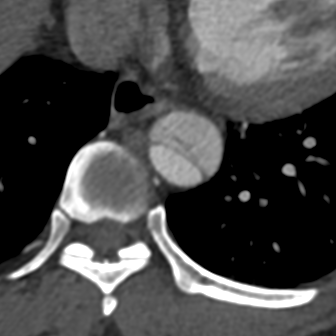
CT angiography of the chest, axial slice.
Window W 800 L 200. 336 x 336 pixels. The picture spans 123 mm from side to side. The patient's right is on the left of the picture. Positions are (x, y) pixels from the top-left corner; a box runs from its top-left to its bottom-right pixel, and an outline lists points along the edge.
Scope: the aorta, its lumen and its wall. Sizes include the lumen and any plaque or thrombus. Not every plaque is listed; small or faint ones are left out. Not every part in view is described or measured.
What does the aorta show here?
Descending thoracic aorta: outline (172, 112) (204, 118) (215, 127) (220, 140) (220, 155) (215, 169) (193, 184) (169, 181) (150, 158) (152, 131)
- finding: dissection, with two lumens
- size: measuring 27 by 26 mm
- true lumen: outline (162, 141) (170, 141) (189, 154) (191, 162) (198, 165) (200, 171) (197, 182) (176, 184) (154, 166) (150, 147), on the right posterior side, near 330 HU
- false lumen: outline (172, 112) (193, 114) (215, 127) (220, 140) (220, 155) (211, 173) (207, 173) (190, 155) (191, 144) (184, 145) (174, 135) (172, 141) (152, 140) (154, 127), along the left anterior wall, near 260 HU